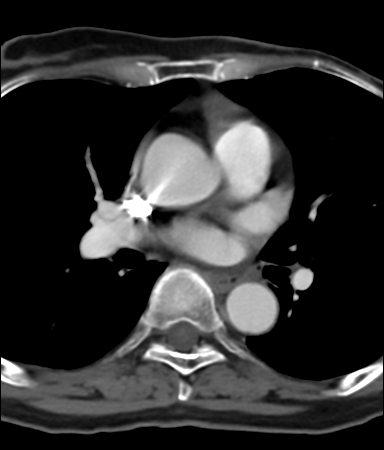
CT angiography of the chest, axial slice.
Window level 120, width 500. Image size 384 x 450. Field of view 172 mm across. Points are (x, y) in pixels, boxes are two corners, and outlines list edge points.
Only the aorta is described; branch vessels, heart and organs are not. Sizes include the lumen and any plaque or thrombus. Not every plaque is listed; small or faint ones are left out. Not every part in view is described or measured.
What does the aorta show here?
Descending thoracic aorta: outline (241, 284) (261, 285) (275, 300) (273, 322) (260, 332) (239, 329) (228, 315) (228, 297)
- finding: not aneurysmal, dissected or narrowed
- size: diameter about 22 mm
- contrast-filled lumen: about 230 HU